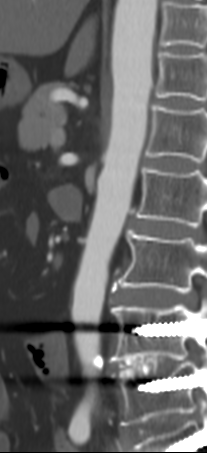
Sagittal CT angiography reformat of the abdominal aorta.
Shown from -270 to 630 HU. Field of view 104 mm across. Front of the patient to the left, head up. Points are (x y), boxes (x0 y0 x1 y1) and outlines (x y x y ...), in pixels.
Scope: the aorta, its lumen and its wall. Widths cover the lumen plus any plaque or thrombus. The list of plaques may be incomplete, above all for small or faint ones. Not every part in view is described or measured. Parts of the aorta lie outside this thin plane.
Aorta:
Aorta from the descending thoracic part to the abdominal part outline (118 0 156 0 146 133 132 186 130 208 108 261 99 321 77 324 72 317 74 284 110 134 112 37): not aneurysmal, dissected or narrowed, up to about 21 mm wide on this picture.
Abdominal aorta (75 333 104 375): no aneurysm, dissection or stenosis, only partly in this plane. Calcified plaque: (99 362).
Conclusion:
No aneurysm, dissection or stenosis here. Atherosclerosis, with aortic wall calcification.